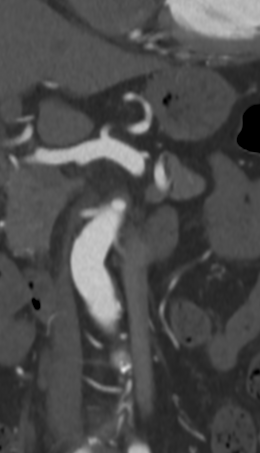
CT angiography of the abdomen, coronal view.
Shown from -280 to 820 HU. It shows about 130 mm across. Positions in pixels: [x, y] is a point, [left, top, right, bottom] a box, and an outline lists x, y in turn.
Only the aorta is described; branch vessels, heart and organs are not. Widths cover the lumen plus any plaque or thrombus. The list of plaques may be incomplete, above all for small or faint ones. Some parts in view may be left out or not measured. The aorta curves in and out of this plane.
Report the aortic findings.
Abdominal aorta: outline [112, 201, 123, 201, 125, 207, 116, 231, 116, 240, 105, 254, 104, 265, 113, 284, 114, 292, 121, 294, 122, 312, 119, 320, 113, 323, 113, 327, 105, 327, 91, 314, 85, 299, 75, 285, 70, 259, 76, 237, 92, 220, 88, 212, 108, 206]
- finding: single lumen, without aneurysm or stenosis
- size: up to about 17 mm wide on this picture